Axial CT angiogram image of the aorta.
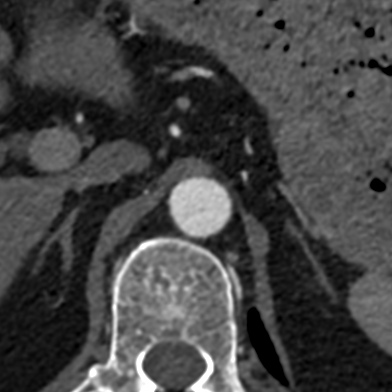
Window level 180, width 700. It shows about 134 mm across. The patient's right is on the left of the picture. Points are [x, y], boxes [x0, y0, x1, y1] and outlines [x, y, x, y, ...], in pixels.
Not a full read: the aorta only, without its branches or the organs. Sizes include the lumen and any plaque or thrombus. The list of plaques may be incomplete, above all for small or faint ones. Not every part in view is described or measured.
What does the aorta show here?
Aorta [170, 177, 228, 235]: not aneurysmal, dissected or narrowed, measuring 21 by 20 mm.